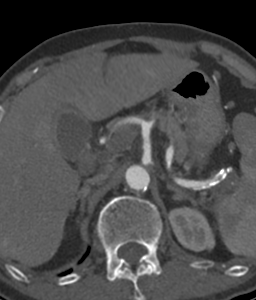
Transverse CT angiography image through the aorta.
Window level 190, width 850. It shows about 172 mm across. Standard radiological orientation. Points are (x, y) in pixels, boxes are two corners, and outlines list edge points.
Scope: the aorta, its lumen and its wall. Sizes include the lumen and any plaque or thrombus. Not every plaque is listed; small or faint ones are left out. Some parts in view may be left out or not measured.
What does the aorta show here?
Aorta: (125, 165)-(149, 189)
- finding: no aneurysm, dissection or stenosis
- size: measuring 18 by 16 mm
- patent lumen: near 370 HU